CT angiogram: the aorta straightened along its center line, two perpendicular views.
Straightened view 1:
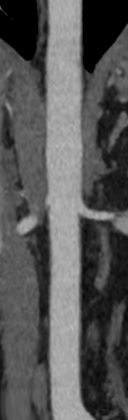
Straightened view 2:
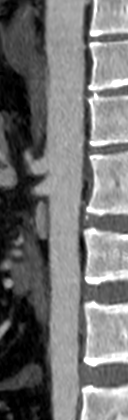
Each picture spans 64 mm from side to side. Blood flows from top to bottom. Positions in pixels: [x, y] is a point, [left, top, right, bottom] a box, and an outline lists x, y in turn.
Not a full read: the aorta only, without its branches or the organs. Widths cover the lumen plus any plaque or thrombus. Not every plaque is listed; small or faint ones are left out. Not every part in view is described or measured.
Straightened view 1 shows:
Aorta from the descending thoracic part to the abdominal part [46, 0, 91, 419]: normal, up to about 16 mm wide on this picture.
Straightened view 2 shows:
Aorta from the descending thoracic part to the abdominal part [39, 0, 84, 419]: unremarkable, up to about 18 mm wide on this picture.
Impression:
Normal aorta here.